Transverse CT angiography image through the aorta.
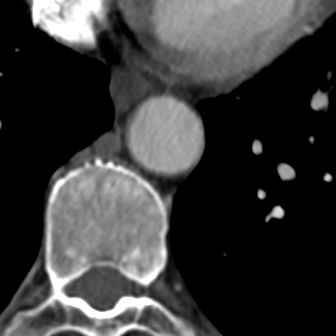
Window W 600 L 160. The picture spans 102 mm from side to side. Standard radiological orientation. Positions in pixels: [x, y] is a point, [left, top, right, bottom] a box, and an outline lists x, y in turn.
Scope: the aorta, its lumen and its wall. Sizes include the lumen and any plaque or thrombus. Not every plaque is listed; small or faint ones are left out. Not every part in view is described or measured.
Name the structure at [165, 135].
Lumen of the aorta.
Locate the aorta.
[131, 99, 201, 171].
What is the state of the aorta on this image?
Single lumen, without aneurysm or stenosis.
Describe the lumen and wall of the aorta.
Lumen: about 240 HU.
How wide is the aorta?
About 22 mm across.